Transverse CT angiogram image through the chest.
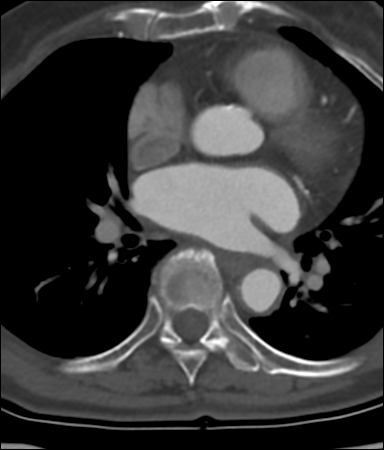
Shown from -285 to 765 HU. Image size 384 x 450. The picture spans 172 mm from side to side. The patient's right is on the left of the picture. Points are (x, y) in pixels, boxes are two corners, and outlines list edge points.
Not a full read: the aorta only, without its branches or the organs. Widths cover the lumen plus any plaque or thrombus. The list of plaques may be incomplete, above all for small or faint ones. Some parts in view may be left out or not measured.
Findings:
Proximal ascending aorta (212, 131): no dissection or stenosis seen.
Descending aorta (239, 269)-(279, 312): not aneurysmal, dissected or narrowed, measuring 21 by 17 mm.
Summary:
No aneurysm, dissection or stenosis here. Atherosclerosis, with calcified plaque.